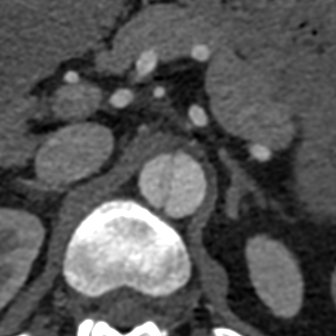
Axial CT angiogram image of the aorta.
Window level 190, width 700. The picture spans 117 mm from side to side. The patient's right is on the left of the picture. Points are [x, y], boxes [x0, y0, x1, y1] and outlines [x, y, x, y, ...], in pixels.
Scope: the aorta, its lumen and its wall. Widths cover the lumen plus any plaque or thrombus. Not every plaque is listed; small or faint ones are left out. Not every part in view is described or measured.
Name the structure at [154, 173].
True lumen of the aorta.
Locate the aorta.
[140, 156, 204, 214].
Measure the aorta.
23 x 20 mm.
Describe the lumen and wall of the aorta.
True lumen: [154, 173], on the right side, about 270 HU. False lumen: outline [177, 156, 189, 156, 200, 167, 204, 195, 190, 213, 169, 214, 165, 210, 169, 195, 162, 196, 161, 189, 163, 183, 171, 179, 170, 163], along the left wall, near 280 HU.
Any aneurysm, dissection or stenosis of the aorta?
Dissection, with two lumens.